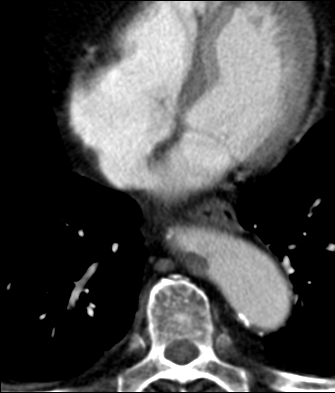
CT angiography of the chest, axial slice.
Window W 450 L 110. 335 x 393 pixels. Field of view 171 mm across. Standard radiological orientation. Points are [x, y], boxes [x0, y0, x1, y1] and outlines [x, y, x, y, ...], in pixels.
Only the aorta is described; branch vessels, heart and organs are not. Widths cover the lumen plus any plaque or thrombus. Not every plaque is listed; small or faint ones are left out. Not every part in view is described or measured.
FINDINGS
Descending aorta outline [189, 229, 203, 229, 207, 232, 225, 234, 270, 255, 278, 263, 289, 284, 291, 299, 287, 305, 285, 316, 273, 329, 267, 332, 258, 332, 246, 325, 238, 317, 236, 308, 218, 282, 173, 254, 170, 249, 169, 233]: mildly dilated, cut lengthwise, about 31 mm wide. Non-calcified plaque or thrombus: [198, 262]; [261, 329]. Calcified plaque: [241, 316].
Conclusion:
Mild dilatation of the descending aorta. Calcified plaque and non-calcified plaque or thrombus.